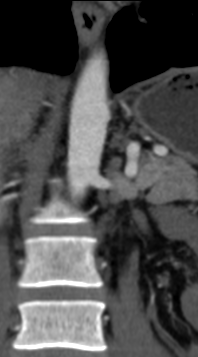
CT angiography of the abdomen, coronal view.
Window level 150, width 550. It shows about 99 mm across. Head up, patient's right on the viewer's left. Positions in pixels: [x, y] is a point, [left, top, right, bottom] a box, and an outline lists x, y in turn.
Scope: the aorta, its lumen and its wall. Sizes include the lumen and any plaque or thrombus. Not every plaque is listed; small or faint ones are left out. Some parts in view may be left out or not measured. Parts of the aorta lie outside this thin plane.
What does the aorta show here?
Abdominal aorta [68, 60, 108, 195]: unremarkable, greatest width here about 18 mm.